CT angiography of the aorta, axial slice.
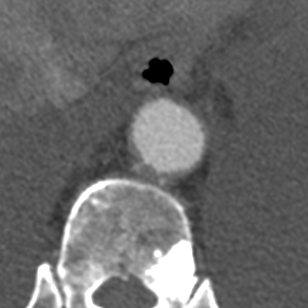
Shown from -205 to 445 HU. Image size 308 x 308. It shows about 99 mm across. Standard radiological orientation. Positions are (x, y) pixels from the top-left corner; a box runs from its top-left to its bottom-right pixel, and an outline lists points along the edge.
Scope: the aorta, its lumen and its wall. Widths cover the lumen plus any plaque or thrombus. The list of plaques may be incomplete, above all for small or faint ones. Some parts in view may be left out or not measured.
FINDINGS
Aorta (131, 101)-(201, 173): single lumen, without aneurysm or stenosis, diameter about 23 mm. Contrast-filled lumen: near 240 HU. Non-calcified plaque or thrombus: (137, 156), on the right posterior side, near 70 HU.
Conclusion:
No aneurysm, dissection or stenosis here. Atherosclerosis, with non-calcified plaque or thrombus.